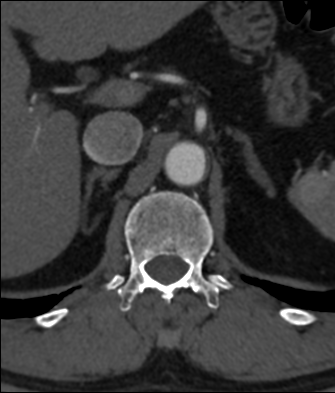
CT angiogram of the aorta, axial slice.
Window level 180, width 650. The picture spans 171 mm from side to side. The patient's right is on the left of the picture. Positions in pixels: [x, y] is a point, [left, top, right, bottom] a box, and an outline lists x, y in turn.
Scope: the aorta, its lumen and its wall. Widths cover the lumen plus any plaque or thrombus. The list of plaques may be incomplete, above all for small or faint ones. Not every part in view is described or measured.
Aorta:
Aorta [166, 143, 209, 185]: no aneurysm, dissection or stenosis, about 22 mm across. Non-calcified plaque or thrombus: [206, 165], on the left side, about 40 HU.
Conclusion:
No aneurysm, dissection or stenosis here. Atherosclerosis, with non-calcified plaque or thrombus.